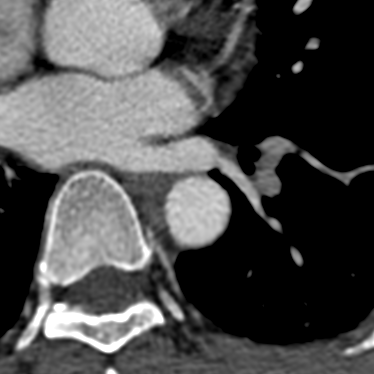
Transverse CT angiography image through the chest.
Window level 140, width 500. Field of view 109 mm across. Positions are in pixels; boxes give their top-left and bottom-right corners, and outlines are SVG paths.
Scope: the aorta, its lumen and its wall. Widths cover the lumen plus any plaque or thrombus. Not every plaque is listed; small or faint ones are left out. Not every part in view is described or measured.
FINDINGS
Descending thoracic aorta outline M189 176H206L224 190L229 201L227 222L205 244H180L166 221L168 192L178 180Z: not aneurysmal, dissected or narrowed, about 20 mm across.
Impression:
No aneurysm, dissection or stenosis here.